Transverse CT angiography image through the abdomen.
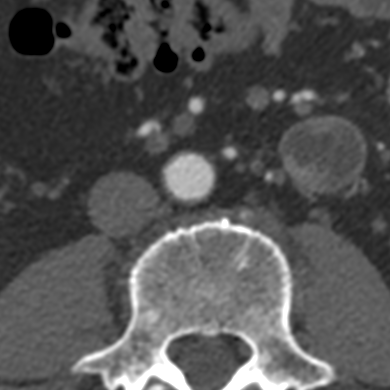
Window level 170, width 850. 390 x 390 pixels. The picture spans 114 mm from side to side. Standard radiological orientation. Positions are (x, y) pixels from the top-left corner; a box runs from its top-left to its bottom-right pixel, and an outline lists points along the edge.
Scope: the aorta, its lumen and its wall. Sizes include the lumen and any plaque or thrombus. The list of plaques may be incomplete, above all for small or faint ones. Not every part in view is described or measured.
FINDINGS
Abdominal aorta (168, 156)-(210, 197): no aneurysm, dissection or stenosis, diameter about 13 mm. Lumen: near 350 HU.
Impression:
No aneurysm, dissection or stenosis here.